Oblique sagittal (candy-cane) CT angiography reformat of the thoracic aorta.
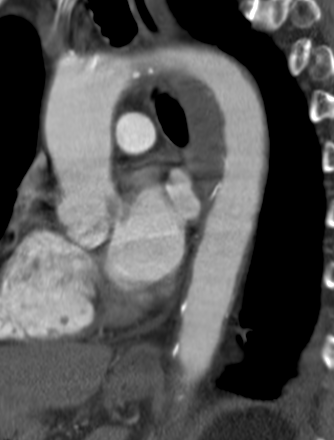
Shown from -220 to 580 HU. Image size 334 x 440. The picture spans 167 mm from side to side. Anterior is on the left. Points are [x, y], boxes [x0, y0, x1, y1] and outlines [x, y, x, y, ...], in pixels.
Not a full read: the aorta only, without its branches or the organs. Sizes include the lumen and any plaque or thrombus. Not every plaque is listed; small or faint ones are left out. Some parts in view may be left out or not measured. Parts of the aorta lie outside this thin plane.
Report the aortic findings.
Aorta from the ascending part to the descending thoracic part [43, 45, 263, 381]: single lumen, without dissection or stenosis; this cut does not show the true width, greatest width here about 33 mm. Non-calcified plaque or thrombus: outline [170, 348, 184, 366, 183, 379, 165, 377, 171, 364, 167, 357]; outline [180, 317, 182, 318, 182, 331, 172, 346, 172, 338, 178, 328, 176, 321]; outline [209, 364, 212, 366, 212, 372, 208, 379, 193, 378]. Wall calcification: [94, 62]; [176, 349]; [183, 307].